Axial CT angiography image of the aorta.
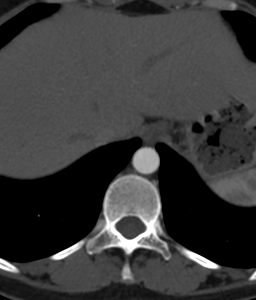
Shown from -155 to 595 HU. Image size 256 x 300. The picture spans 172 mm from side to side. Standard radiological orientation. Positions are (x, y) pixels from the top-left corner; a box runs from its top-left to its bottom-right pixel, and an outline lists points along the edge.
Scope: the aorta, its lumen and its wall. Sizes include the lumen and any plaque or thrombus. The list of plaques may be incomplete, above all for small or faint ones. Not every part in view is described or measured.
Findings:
Aorta (134, 148)-(158, 172): not aneurysmal, dissected or narrowed, 17 x 17 mm.
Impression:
No aneurysm, dissection or stenosis here.